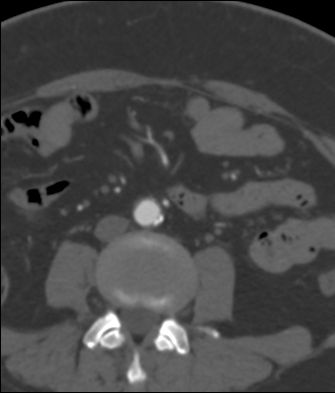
Transverse CT angiogram image through the abdomen.
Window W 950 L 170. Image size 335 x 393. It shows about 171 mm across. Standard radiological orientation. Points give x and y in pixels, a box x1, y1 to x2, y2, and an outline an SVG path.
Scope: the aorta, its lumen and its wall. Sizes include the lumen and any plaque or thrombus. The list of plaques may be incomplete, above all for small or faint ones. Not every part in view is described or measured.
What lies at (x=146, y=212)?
Patent lumen of the abdominal aorta.
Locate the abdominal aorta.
x1=135 y1=200 x2=164 y2=226.
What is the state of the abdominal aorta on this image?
Single lumen, without aneurysm or stenosis.
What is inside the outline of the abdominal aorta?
Patent lumen: (x=146, y=212), about 380 HU.
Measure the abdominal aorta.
Measuring 16 by 13 mm.